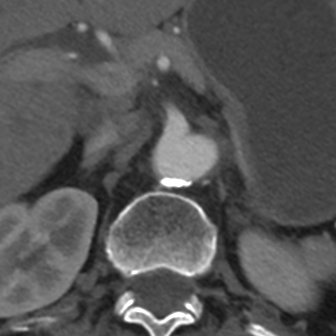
Axial CT angiogram image of the aorta.
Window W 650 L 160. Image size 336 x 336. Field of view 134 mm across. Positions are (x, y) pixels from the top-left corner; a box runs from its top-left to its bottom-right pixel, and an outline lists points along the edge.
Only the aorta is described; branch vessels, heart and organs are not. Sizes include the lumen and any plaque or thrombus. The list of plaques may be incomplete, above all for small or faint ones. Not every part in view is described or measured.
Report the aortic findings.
Aorta: (156, 136)-(214, 186)
- finding: no aneurysm, dissection or stenosis
- size: short axis about 20 mm (oblique cut)
- wall calcification: (171, 182), along the posterior wall